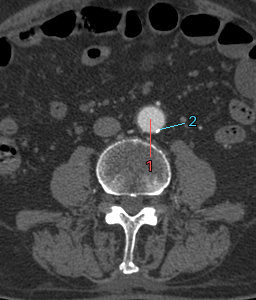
CT angiogram of the abdomen, axial slice.
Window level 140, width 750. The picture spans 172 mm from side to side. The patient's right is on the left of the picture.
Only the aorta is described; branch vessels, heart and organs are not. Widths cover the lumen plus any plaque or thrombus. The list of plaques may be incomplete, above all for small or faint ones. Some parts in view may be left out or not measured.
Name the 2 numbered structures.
1. Patent lumen of the abdominal aorta.
2. Calcified plaque in the abdominal aorta.
No aneurysm, dissection or stenosis here. Atherosclerosis, with aortic wall calcification.